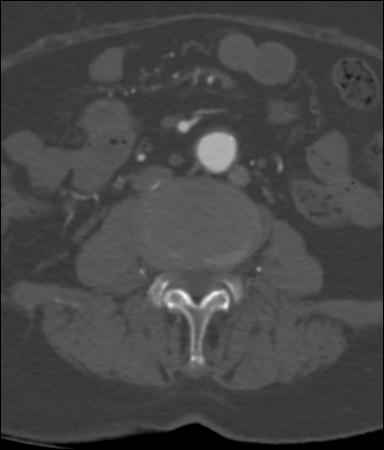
Axial CT angiography image of the abdomen.
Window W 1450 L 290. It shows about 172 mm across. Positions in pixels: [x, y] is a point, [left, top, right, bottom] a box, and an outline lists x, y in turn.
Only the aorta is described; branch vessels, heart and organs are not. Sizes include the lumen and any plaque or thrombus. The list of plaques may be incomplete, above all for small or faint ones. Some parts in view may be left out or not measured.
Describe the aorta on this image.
[{"segment": "abdominal aorta", "location": "[197, 132, 236, 171]", "finding": "single lumen, without aneurysm or stenosis", "size": "measuring 19 by 18 mm"}]